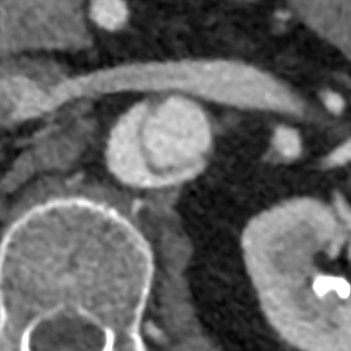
CT angiography of the abdomen, axial slice.
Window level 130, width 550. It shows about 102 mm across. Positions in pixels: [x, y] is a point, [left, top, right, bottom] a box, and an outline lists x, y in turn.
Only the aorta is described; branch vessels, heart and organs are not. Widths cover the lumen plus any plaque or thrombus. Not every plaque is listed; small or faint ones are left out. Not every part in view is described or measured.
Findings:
Abdominal aorta outline [169, 98, 188, 102, 205, 119, 207, 147, 198, 158, 198, 167, 188, 177, 159, 186, 122, 180, 109, 165, 111, 133, 135, 107, 156, 109]: dissection, with two lumens, short axis about 24 mm (oblique cut). True lumen: outline [169, 98, 188, 102, 202, 114, 207, 124, 207, 147, 199, 150, 195, 159, 158, 166, 144, 145, 144, 126, 146, 116, 156, 116], along the left anterior wall, about 280 HU. False lumen: outline [135, 107, 143, 107, 136, 136, 145, 168, 153, 176, 167, 176, 168, 184, 141, 186, 126, 182, 109, 165, 111, 133], along the right wall, about 280 HU.
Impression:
Dissection of the abdominal aorta.